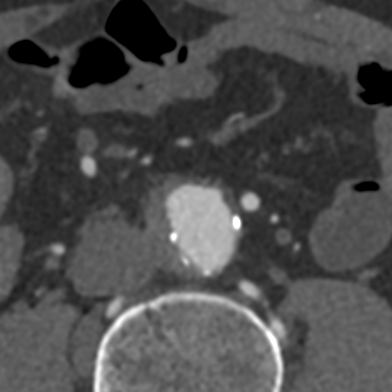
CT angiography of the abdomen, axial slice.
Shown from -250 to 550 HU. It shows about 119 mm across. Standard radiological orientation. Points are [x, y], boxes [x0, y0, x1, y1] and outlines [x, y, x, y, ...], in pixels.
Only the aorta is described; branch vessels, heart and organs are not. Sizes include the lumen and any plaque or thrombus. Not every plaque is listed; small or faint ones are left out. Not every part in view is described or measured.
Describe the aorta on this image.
Abdominal aorta: [145, 173, 239, 273]
- finding: dissection
- size: 31 x 28 mm
- true lumen: outline [182, 186, 217, 191, 232, 218, 232, 249, 226, 261, 209, 273, 204, 273, 192, 260, 184, 260, 176, 242, 178, 235, 169, 216, 167, 198], along the left wall
- non-calcified wall material: [156, 219], along the right wall, about 60 HU
- wall calcification: [236, 222], along the left wall